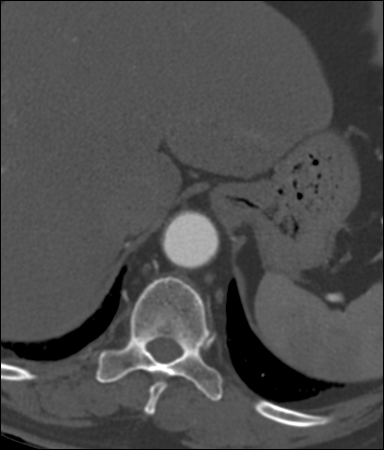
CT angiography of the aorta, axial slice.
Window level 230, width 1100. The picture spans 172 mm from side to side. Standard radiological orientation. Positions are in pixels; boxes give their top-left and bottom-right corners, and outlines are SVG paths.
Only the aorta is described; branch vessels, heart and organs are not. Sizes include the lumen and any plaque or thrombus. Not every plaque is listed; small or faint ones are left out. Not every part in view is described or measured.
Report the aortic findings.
Aorta: x1=165 y1=213 x2=216 y2=266
- finding: single lumen, without aneurysm or stenosis
- size: 24 x 23 mm
- contrast-filled lumen: near 420 HU